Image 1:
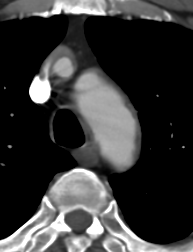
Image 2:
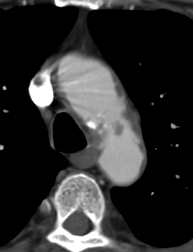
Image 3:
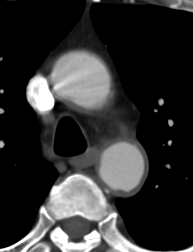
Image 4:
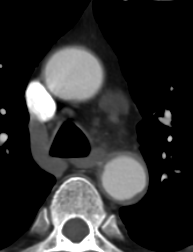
Consecutive axial CT angiogram images running from head to feet.
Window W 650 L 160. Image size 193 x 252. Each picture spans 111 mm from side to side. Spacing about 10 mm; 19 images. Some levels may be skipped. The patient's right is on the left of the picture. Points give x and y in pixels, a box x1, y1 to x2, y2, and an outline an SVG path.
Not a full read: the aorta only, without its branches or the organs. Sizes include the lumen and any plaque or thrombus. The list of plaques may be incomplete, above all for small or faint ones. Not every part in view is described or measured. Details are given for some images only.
Image 4. Ascending aorta x1=46 y1=49 x2=101 y2=98: single lumen, without aneurysm or stenosis, 33 x 29 mm. Descending aorta x1=95 y1=148 x2=151 y2=204: mildly dilated, diameter about 33 mm. Contrast-filled lumen: (x=123, y=178). Non-calcified wall material: (x=116, y=153), around most of the circumference.
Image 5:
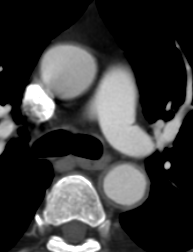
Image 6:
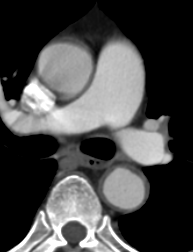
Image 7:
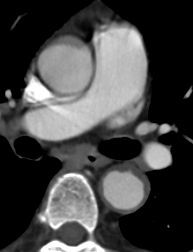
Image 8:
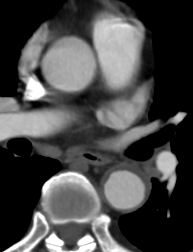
Image 5. Ascending aorta x1=41 y1=46 x2=94 y2=95: not aneurysmal, dissected or narrowed, about 30 mm across. Descending aorta x1=98 y1=159 x2=149 y2=210: no aneurysm, dissection or stenosis, diameter about 30 mm. Contrast-filled lumen: (x=125, y=185). Non-calcified wall material: (x=105, y=171), around most of the circumference.
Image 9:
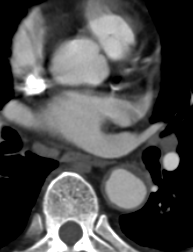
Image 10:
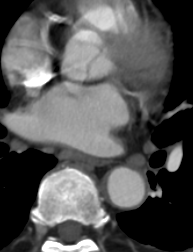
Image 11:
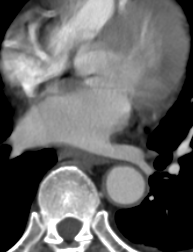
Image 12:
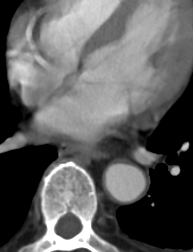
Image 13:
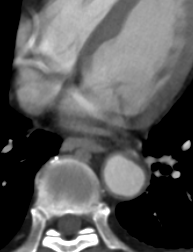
Image 9. Descending aorta x1=102 y1=162 x2=151 y2=211: not aneurysmal, dissected or narrowed, diameter about 29 mm. Contrast-filled lumen: (x=125, y=190). Non-calcified wall material: (x=137, y=171), nearly circumferential.
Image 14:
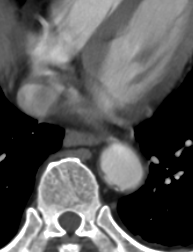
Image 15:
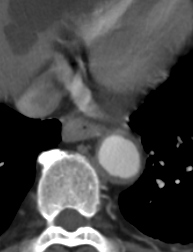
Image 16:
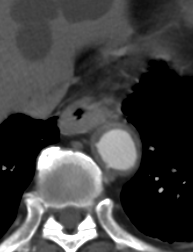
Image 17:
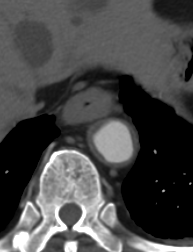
Image 15. Descending aorta x1=99 y1=135 x2=138 y2=176: single lumen, without aneurysm or stenosis, measuring 26 by 21 mm.
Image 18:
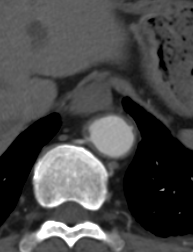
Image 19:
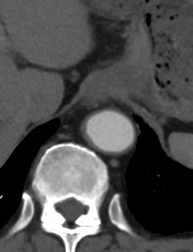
Image 19. Aorta x1=88 y1=112 x2=132 y2=151: single lumen, without aneurysm or stenosis, measuring 27 by 22 mm.
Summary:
Mild dilatation of the descending aorta, seen from images 3 to 4. No dissection or stenosis on these images. Atherosclerosis, with calcified and non-calcified wall material.